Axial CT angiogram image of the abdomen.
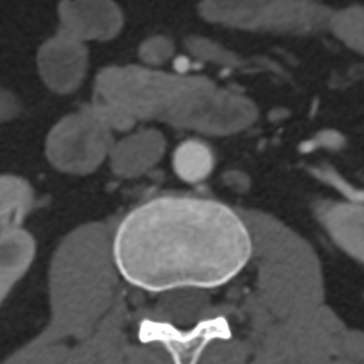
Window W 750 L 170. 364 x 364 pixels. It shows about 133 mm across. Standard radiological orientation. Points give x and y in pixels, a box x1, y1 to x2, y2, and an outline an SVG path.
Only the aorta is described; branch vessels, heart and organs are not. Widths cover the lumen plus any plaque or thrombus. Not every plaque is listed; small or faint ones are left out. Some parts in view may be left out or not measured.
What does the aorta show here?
[{"segment": "abdominal aorta", "location": "x1=176 y1=142 x2=210 y2=178", "finding": "normal", "size": "14 x 13 mm"}]